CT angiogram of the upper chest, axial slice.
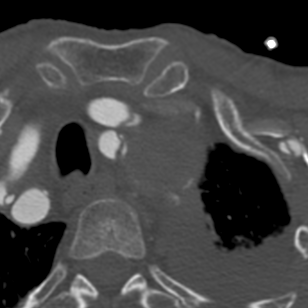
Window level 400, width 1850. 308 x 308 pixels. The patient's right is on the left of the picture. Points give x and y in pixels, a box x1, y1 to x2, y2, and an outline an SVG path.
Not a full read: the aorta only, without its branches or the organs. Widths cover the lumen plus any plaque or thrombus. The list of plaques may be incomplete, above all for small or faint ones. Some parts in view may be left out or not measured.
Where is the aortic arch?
x1=127 y1=119 x2=200 y2=197.
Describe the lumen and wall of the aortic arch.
Non-calcified plaque or thrombus: (x=163, y=154), around most of the circumference.
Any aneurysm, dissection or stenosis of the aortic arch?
Aneurysmal.
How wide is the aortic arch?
Cut off-center by this plane.